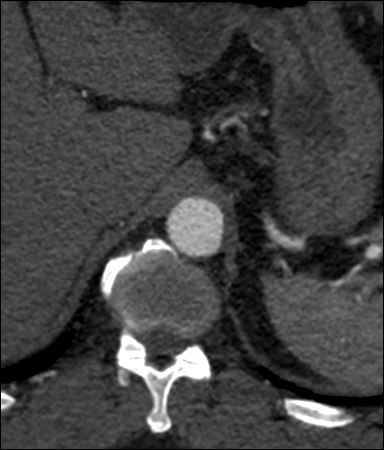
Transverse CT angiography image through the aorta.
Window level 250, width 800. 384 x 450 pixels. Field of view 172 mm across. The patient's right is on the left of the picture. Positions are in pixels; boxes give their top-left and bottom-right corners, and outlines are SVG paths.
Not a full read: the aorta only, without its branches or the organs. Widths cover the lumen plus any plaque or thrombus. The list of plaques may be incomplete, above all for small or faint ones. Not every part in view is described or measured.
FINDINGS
Aorta x1=168 y1=198 x2=222 y2=255: not aneurysmal, dissected or narrowed, about 26 mm across. Contrast-filled lumen: about 380 HU.
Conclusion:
No aneurysm, dissection or stenosis here.